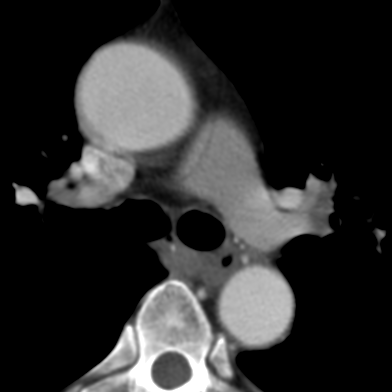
Transverse CT angiography image through the chest.
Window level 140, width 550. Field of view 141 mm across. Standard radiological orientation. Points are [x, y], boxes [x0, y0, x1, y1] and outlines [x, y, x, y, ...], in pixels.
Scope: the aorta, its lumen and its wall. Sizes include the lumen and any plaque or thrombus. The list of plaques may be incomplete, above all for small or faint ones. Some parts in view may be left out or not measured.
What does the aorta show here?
Ascending aorta: [80, 44, 190, 149]
- finding: borderline calibre; not dissected or narrowed
- size: diameter about 39 mm
Descending thoracic aorta: [219, 266, 293, 347]
- finding: not aneurysmal, dissected or narrowed
- size: diameter about 28 mm
- lumen: near 260 HU